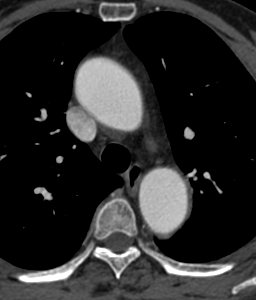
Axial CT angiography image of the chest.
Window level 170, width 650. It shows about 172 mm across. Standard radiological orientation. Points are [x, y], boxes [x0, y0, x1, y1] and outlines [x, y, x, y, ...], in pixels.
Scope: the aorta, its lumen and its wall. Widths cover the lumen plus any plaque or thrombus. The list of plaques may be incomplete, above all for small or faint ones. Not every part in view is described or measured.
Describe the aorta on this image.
Ascending aorta outline [92, 59, 104, 59, 116, 64, 134, 82, 140, 99, 140, 120, 133, 128, 122, 129, 102, 122, 79, 100, 76, 93, 77, 75, 80, 68, 87, 61]: borderline calibre; not dissected or narrowed, short axis about 36 mm (oblique cut).
Descending aorta outline [157, 169, 167, 169, 175, 172, 185, 188, 186, 208, 184, 216, 175, 227, 167, 232, 156, 231, 152, 228, 145, 219, 140, 206, 141, 184, 149, 173]: wider than usual, about 32 mm wide, cut at a slant.